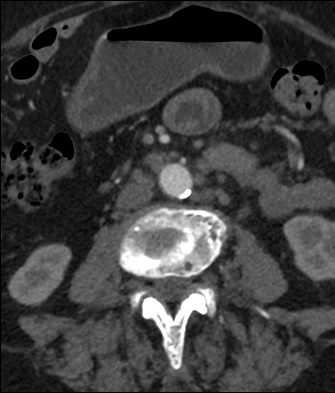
Transverse CT angiogram image through the abdomen.
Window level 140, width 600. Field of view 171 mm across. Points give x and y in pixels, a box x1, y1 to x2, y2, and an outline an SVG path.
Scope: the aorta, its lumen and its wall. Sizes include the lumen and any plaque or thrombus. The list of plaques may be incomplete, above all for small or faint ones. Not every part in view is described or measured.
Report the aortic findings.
Abdominal aorta: x1=160 y1=164 x2=192 y2=199
- finding: single lumen, without aneurysm or stenosis
- size: measuring 20 by 16 mm
- calcified plaque: (x=187, y=193), along the left posterior wall